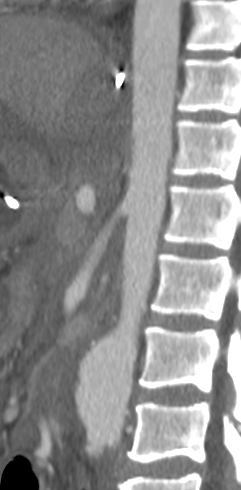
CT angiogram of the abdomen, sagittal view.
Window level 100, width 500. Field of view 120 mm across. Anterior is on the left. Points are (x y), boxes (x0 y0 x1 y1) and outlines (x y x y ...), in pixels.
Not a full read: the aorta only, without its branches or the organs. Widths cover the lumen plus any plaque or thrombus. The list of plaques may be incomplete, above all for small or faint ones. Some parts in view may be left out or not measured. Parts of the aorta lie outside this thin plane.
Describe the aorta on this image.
Aorta from the descending thoracic part to the abdominal part: outline (138 0 181 1 175 51 177 86 170 115 174 134 166 162 169 178 164 185 145 306 135 329 120 319 128 221 124 210 135 143 132 30)
- finding: single lumen, without aneurysm or stenosis
- size: greatest width here about 22 mm
Abdominal aorta: (75 322 136 441)
- finding: aneurysm
- size: cut off-center by this plane